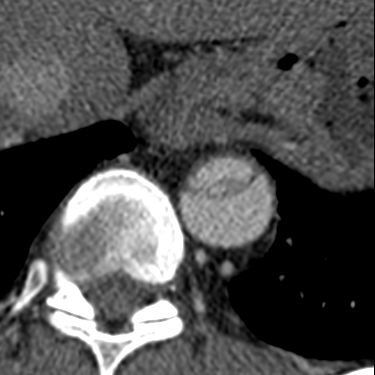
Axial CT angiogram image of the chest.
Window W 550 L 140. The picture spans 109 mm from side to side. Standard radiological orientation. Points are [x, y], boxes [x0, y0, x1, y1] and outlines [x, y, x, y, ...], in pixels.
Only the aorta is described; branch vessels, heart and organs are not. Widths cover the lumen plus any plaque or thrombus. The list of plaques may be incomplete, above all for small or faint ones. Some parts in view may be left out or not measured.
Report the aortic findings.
Descending aorta outline [212, 159, 245, 161, 266, 180, 271, 215, 249, 241, 238, 245, 208, 243, 198, 238, 182, 219, 182, 194, 189, 180]: dissection, measuring 26 by 25 mm. True lumen: outline [212, 159, 245, 161, 252, 173, 246, 182, 220, 178, 218, 183, 226, 188, 219, 195, 201, 185, 192, 188, 189, 180, 195, 179, 196, 173], along the anterior wall. False lumen: outline [259, 175, 266, 180, 271, 194, 271, 215, 254, 238, 238, 245, 208, 243, 187, 227, 182, 219, 183, 193, 194, 196, 206, 191, 208, 198, 222, 200, 247, 189], along the posterior wall, near 190 HU.